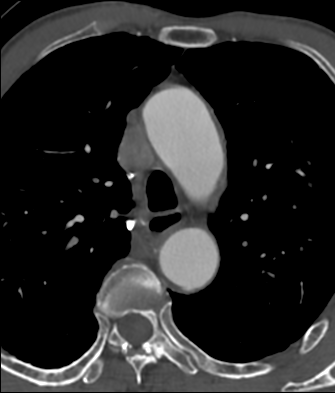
CT angiography of the chest, axial slice.
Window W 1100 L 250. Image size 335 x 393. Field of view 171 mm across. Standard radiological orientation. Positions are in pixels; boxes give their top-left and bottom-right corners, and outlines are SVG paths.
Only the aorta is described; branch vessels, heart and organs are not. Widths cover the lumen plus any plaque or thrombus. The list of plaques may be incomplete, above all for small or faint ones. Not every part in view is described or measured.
FINDINGS
Ascending aorta x1=143 y1=88 x2=222 y2=195: not aneurysmal, dissected or narrowed, cut lengthwise, about 33 mm wide. Patent lumen: near 430 HU.
Descending aorta x1=160 y1=229 x2=216 y2=289: mild dilatation, about 31 mm across.
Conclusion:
Mild dilatation of the descending aorta.